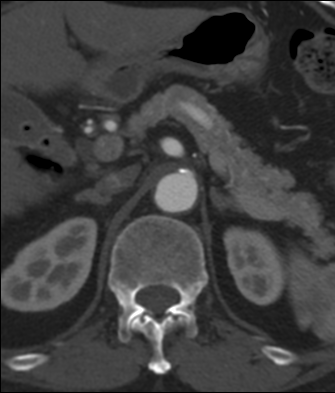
Transverse CT angiogram image through the aorta.
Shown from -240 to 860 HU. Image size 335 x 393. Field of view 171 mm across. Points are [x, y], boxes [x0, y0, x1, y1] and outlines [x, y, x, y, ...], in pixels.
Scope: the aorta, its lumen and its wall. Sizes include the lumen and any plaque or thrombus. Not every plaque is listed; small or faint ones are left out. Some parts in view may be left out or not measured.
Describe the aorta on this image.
Aorta: [156, 169, 197, 211]
- finding: not aneurysmal, dissected or narrowed
- size: 24 x 20 mm
- patent lumen: near 440 HU
- wall calcification: [182, 171], along the anterior wall